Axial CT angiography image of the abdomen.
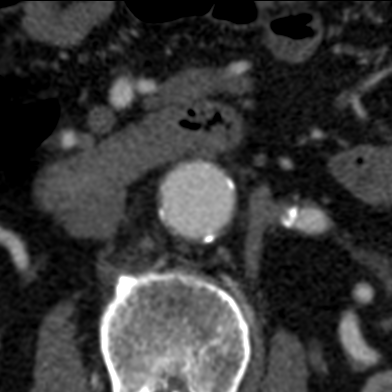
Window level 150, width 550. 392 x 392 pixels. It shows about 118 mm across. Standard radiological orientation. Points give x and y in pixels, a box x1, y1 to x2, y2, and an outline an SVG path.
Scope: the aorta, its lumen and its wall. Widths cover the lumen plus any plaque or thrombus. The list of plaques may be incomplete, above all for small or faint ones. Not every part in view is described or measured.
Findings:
Abdominal aorta outline M192 162L215 166L233 182L229 218L210 241L173 232L159 218L165 180L181 164Z: no aneurysm, dissection or stenosis, 24 x 22 mm. Contrast-filled lumen: about 220 HU. Calcified plaque: (x=209, y=238), along the posterior wall; (x=230, y=184), along the left anterior wall.
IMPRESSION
No aneurysm, dissection or stenosis here. Atherosclerosis, with aortic wall calcification.